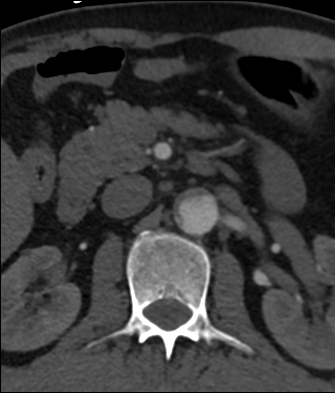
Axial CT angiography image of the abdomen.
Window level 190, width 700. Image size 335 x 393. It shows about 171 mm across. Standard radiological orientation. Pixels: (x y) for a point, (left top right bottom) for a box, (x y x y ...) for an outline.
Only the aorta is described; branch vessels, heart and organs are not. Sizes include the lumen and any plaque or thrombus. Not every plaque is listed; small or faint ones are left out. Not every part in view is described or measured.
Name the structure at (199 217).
True lumen of the abdominal aorta.
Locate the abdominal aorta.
Outline (189 189 205 190 215 200 216 219 205 232 185 231 174 216 174 203 184 191).
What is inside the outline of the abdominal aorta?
True lumen: (199 217). Non-calcified plaque or thrombus: outline (189 189 202 189 209 194 202 195 199 200 194 197 189 201 185 199 181 202 178 206 178 212 182 219 180 225 179 220 174 216 174 203 184 191), on the right anterior side, about 70 HU.
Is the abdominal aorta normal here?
Dissected segment.
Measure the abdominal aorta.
24 x 22 mm.